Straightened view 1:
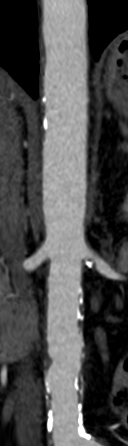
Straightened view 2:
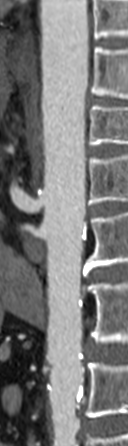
Straightened (curved planar) CT angiography reformats of the aorta in two planes at right angles.
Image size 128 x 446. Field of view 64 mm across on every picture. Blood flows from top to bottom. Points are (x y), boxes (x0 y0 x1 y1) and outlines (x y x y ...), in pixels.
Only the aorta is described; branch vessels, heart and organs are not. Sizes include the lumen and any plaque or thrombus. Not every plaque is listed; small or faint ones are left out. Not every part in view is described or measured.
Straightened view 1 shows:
Aorta from the descending thoracic part to the abdominal part (41 0 95 445): single lumen, without aneurysm or stenosis, up to about 22 mm wide on this picture. Non-calcified plaque or thrombus: (48 361), near 60 HU. Wall calcification: (48 389); (49 424); (76 386); (78 315); (81 300); (87 436).
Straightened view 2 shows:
Aorta from the descending thoracic part to the abdominal part (39 0 88 445): not aneurysmal, dissected or narrowed, up to about 23 mm wide on this picture. Wall calcification: (49 387); (79 396); (84 236).
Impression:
No aneurysm, dissection or stenosis here. Atherosclerosis, with calcified plaque and non-calcified plaque or thrombus.